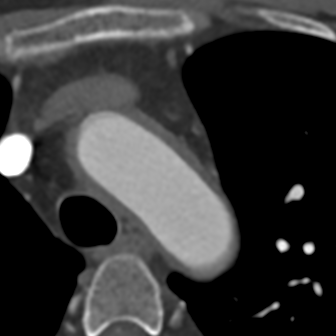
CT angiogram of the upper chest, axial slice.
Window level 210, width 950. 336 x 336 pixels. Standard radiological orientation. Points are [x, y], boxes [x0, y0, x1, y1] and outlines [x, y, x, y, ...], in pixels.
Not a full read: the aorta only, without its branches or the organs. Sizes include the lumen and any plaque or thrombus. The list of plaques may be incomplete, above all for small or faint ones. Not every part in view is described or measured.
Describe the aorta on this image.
Aortic arch outline [129, 106, 139, 109, 168, 134, 198, 152, 215, 172, 210, 190, 226, 215, 228, 239, 224, 250, 215, 259, 195, 264, 189, 271, 168, 262, 149, 236, 106, 204, 85, 195, 75, 180, 71, 169, 71, 132, 76, 127, 88, 127, 99, 118, 115, 118]: single lumen, without aneurysm or stenosis. Contrast-filled lumen: outline [99, 118, 122, 118, 141, 127, 171, 150, 217, 199, 226, 215, 228, 239, 224, 250, 215, 259, 198, 264, 181, 259, 151, 231, 134, 209, 85, 167, 80, 160, 80, 139, 82, 132]. Non-calcified wall material: outline [75, 128, 81, 132, 79, 160, 88, 185, 109, 194, 141, 217, 150, 228, 150, 236, 80, 190, 71, 169, 71, 132]; outline [129, 106, 139, 109, 187, 148, 198, 152, 212, 166, 215, 178, 209, 181, 189, 158, 184, 158, 170, 144, 129, 117, 125, 113]; outline [155, 239, 181, 260, 191, 263, 192, 268, 186, 271, 168, 262, 154, 243].